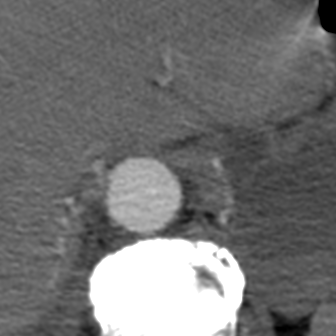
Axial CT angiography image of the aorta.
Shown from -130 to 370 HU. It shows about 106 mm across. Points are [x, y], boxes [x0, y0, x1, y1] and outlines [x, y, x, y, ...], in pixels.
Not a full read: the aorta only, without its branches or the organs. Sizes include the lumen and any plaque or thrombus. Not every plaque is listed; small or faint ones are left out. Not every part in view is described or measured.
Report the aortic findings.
Aorta: [106, 159, 179, 232]
- finding: single lumen, without aneurysm or stenosis
- size: measuring 24 by 23 mm
- patent lumen: near 210 HU